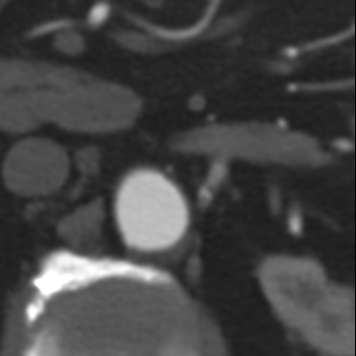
CT angiogram of the abdomen, axial slice.
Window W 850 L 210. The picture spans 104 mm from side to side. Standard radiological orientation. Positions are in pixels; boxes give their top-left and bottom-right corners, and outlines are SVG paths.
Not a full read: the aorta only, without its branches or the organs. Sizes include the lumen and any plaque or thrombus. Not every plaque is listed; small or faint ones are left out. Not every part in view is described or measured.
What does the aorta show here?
Abdominal aorta: x1=117 y1=171 x2=187 y2=250
- finding: not aneurysmal, dissected or narrowed
- size: 24 x 21 mm
- lumen: near 410 HU